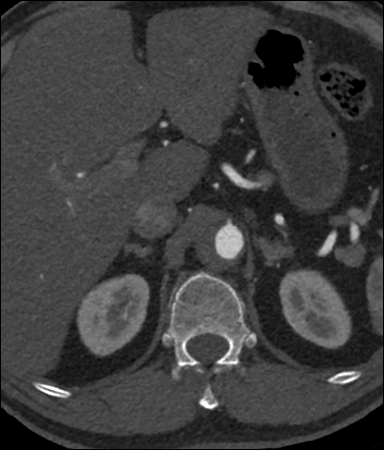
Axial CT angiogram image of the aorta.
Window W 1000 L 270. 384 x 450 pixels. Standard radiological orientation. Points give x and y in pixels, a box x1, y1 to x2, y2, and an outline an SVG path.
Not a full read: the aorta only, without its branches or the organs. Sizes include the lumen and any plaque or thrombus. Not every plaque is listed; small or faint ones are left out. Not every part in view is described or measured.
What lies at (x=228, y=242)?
True lumen of the aorta.
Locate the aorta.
x1=200 y1=224 x2=242 y2=267.
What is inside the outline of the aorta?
True lumen: outline M228 224L235 227L242 236V246L232 258L222 257L216 251V234Z, on the left anterior side, about 520 HU. False lumen: (x=209, y=254), on the right posterior side, near 50 HU.
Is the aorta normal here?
Dissection, with two lumens.